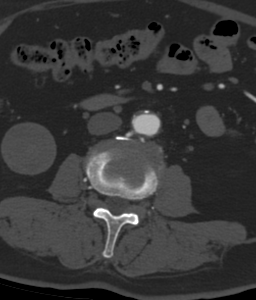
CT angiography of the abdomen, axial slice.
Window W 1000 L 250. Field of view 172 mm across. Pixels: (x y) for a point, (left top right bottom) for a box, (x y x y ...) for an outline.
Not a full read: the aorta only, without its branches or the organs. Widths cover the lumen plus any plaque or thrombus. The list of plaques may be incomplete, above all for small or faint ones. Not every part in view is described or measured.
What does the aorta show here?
[{"segment": "abdominal aorta", "location": "outline (142 110 152 111 159 120 159 126 152 134 137 132 132 124 133 116)", "finding": "not aneurysmal, dissected or narrowed", "size": "measuring 19 by 17 mm", "lumen": "outline (146 113 155 115 159 120 159 126 152 134 137 132 134 128 136 119 140 115)"}]